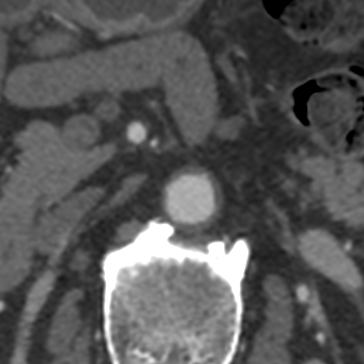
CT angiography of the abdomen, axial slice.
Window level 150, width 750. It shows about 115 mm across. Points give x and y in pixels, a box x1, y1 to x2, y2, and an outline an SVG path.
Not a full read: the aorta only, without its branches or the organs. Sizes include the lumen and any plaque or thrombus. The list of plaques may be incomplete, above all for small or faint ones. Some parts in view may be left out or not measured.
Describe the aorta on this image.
Abdominal aorta x1=168 y1=175 x2=212 y2=221: not aneurysmal, dissected or narrowed, diameter about 15 mm.